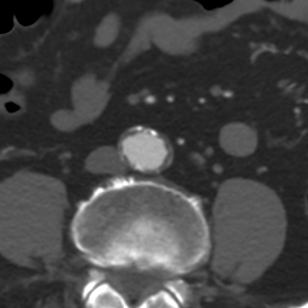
Axial CT angiography image of the abdomen.
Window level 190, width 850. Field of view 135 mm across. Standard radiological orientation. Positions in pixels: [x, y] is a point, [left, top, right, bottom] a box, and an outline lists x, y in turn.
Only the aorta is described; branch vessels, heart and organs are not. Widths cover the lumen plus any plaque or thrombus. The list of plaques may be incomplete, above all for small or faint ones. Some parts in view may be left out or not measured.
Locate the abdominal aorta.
[122, 125, 171, 175].
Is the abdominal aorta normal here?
No aneurysm, dissection or stenosis.
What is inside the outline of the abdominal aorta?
Contrast-filled lumen: outline [143, 132, 157, 136, 167, 151, 162, 163, 154, 169, 131, 164, 128, 156, 123, 153, 122, 142, 128, 136]. Non-calcified wall material: outline [160, 130, 168, 138, 170, 141, 170, 144, 171, 145, 171, 151, 168, 153, 170, 154, 170, 159, 168, 161, 168, 163, 165, 166, 163, 165, 163, 159, 165, 158, 165, 156, 169, 152, 165, 148, 165, 146, 163, 144, 163, 141, 160, 138, 158, 138, 158, 131], on the left side. Wall calcification: [153, 133], along the anterior wall.
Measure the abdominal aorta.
About 22 mm across.